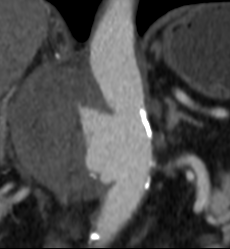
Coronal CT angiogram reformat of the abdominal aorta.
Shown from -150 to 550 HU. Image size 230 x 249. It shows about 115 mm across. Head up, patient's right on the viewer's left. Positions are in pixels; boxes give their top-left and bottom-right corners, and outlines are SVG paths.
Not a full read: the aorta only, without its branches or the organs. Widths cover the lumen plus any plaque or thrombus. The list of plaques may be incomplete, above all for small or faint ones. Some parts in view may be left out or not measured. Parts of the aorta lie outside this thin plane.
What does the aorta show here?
Descending thoracic aorta: x1=92 y1=0 x2=135 y2=35
- finding: single lumen, without aneurysm or stenosis
- size: only partly in this plane
Aorta from the diaphragm to the abdominal part: x1=6 y1=36 x2=157 y2=247
- finding: aneurysm
- size: up to about 64 mm wide on this picture
- patent lumen: (x=117, y=146)
- non-calcified plaque or thrombus: (x=48, y=130), near 50 HU
- wall calcification: (x=94, y=236); (x=146, y=124); (x=147, y=185)